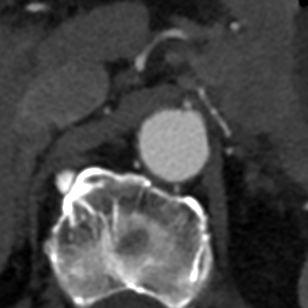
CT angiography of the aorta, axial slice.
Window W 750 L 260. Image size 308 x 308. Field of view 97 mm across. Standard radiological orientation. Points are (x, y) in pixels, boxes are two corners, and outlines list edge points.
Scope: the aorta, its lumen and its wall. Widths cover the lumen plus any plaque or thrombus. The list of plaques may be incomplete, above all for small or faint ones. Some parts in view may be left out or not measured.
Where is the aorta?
(141, 112)-(206, 178).
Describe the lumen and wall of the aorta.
Patent lumen: about 370 HU.
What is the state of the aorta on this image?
Not aneurysmal, dissected or narrowed.
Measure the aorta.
Measuring 22 by 21 mm.